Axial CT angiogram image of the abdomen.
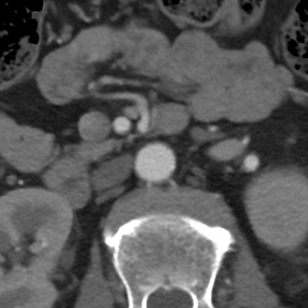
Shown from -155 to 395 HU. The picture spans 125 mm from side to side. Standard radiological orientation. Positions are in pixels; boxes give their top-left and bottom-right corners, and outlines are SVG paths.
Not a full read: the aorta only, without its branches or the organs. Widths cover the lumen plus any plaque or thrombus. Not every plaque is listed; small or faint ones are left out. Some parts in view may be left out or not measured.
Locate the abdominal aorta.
x1=135 y1=145 x2=174 y2=181.
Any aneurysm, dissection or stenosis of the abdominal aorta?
No aneurysm, dissection or stenosis.
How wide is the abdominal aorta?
About 16 mm across.
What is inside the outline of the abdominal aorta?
Patent lumen: near 230 HU.